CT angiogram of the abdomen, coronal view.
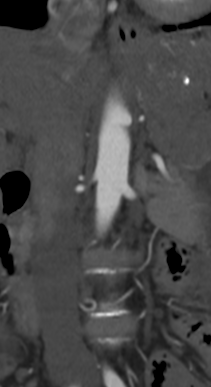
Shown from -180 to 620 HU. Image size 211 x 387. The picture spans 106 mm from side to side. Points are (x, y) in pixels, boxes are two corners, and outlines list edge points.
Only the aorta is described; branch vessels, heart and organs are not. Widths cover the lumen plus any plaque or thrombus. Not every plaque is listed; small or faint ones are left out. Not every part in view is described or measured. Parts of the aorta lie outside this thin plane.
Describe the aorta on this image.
Abdominal aorta (94, 99)-(131, 235): single lumen, without aneurysm or stenosis, up to about 16 mm wide on this picture.